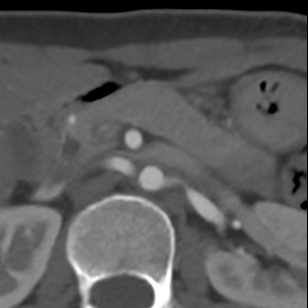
Axial CT angiography image of the abdomen.
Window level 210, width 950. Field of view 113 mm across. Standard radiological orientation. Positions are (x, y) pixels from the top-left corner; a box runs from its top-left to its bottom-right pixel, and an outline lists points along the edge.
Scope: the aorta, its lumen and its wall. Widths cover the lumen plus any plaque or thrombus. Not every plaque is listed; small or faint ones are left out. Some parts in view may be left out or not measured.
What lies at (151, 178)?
Lumen of the abdominal aorta.
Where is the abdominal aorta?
Outline (146, 167) (156, 167) (161, 172) (161, 186) (148, 189) (140, 183) (140, 174).
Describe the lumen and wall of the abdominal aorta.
Lumen: about 370 HU.
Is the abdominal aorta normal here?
Single lumen, without aneurysm or stenosis.
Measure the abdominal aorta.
Diameter about 9 mm.